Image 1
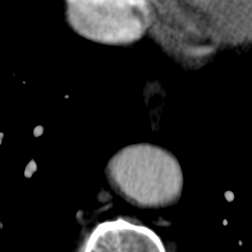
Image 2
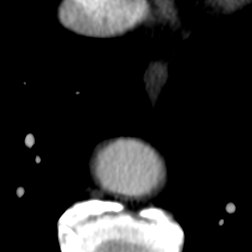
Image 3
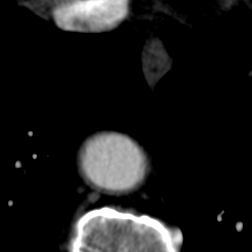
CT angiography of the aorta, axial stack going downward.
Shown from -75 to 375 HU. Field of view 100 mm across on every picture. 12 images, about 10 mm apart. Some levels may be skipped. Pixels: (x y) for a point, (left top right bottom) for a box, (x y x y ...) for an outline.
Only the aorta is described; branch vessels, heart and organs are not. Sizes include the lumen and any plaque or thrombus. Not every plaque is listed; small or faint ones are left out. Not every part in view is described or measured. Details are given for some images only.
Image 2. Descending aorta (100 141 158 194): no aneurysm, dissection or stenosis, about 23 mm across.
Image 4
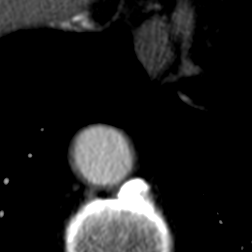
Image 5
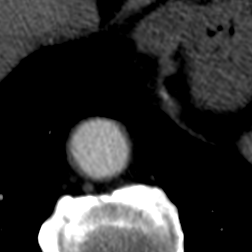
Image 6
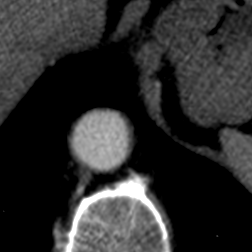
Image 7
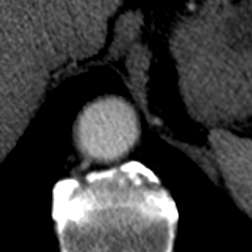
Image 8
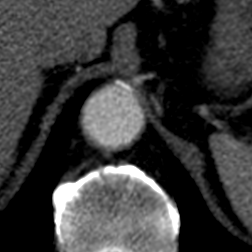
Image 5. Descending aorta (75 121 126 176): single lumen, without aneurysm or stenosis, 23 x 20 mm.
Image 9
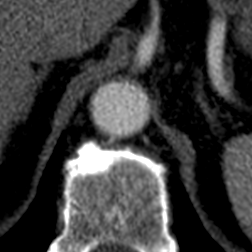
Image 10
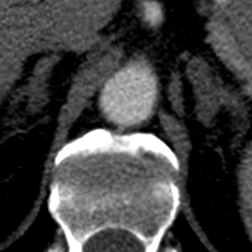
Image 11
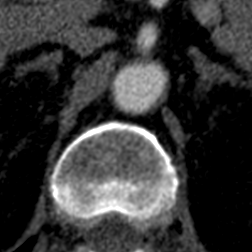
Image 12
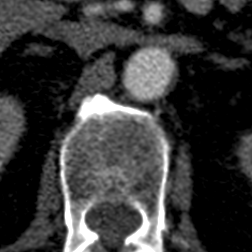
Image 11. Aorta (117 65 163 110): single lumen, without aneurysm or stenosis, 21 x 17 mm.
Summary:
No aneurysm, dissection or stenosis on these images.